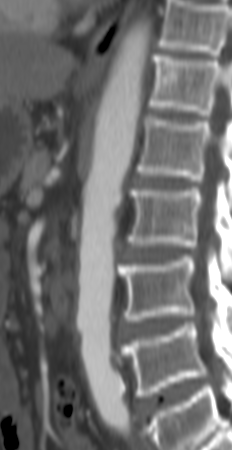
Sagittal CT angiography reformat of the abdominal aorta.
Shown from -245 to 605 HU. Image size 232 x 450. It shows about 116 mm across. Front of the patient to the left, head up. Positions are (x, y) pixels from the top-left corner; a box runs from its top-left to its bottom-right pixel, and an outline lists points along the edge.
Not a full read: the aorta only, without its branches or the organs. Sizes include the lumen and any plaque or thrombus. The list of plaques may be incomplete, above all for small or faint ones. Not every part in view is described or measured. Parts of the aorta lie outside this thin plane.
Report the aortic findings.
Aorta from the diaphragm to the abdominal part outline (138, 31) (145, 33) (138, 106) (120, 198) (112, 212) (108, 305) (108, 358) (114, 360) (128, 387) (130, 413) (123, 430) (112, 426) (91, 405) (79, 363) (82, 333) (77, 317) (84, 203) (99, 113) (127, 38): single lumen, without aneurysm or stenosis, cut off-center by this plane. Non-calcified plaque or thrombus: (113, 364), about 120 HU.